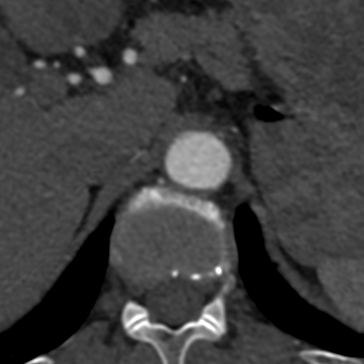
CT angiogram of the aorta, axial slice.
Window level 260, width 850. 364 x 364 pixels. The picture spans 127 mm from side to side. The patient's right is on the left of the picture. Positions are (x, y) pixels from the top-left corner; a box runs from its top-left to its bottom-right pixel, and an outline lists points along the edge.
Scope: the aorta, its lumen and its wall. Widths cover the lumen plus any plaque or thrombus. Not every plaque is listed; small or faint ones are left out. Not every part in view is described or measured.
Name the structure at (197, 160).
Lumen of the aorta.
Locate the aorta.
Outline (186, 132) (211, 134) (229, 154) (225, 177) (215, 187) (186, 187) (174, 181) (167, 171) (167, 153).
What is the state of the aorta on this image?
Not aneurysmal, dissected or narrowed.
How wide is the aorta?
About 21 mm across.
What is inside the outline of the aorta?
Lumen: about 380 HU.